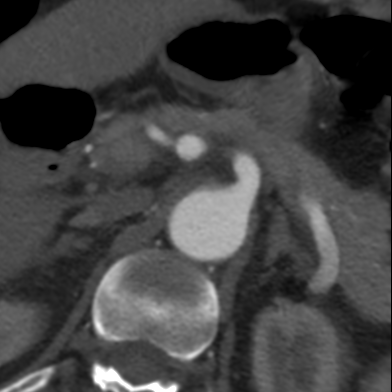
CT angiography of the aorta, axial slice.
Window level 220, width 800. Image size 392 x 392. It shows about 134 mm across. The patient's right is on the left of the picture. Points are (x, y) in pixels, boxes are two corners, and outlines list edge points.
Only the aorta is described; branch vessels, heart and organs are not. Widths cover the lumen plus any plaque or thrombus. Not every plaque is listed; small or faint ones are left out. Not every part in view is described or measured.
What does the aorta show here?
Aorta: outline (234, 185) (247, 185) (252, 190) (240, 245) (232, 253) (214, 259) (199, 259) (183, 251) (171, 235) (171, 217) (176, 206) (197, 191) (218, 191)
- finding: not aneurysmal, dissected or narrowed
- size: about 24 mm wide, cut at a slant
- lumen: about 360 HU